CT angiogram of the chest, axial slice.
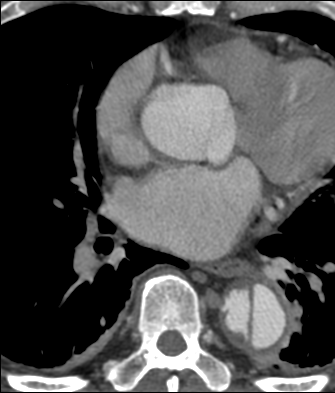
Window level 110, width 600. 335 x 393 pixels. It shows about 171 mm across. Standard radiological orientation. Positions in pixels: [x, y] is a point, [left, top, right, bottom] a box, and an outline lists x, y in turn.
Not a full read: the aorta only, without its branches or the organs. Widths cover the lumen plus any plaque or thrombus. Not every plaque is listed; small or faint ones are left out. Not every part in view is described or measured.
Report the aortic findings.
Proximal ascending aorta [143, 85, 235, 161]: slightly wide (borderline), with no dissection or stenosis, about 39 mm wide, cut at a slant. Patent lumen: about 230 HU.
Descending thoracic aorta [224, 286, 285, 347]: dissected, with a true and a false lumen, 34 x 28 mm. True lumen: outline [233, 291, 246, 291, 248, 295, 249, 311, 247, 333, 245, 334, 240, 330, 236, 332, 227, 324, 229, 316, 227, 315, 228, 311, 224, 308, 225, 299], on the right side. False lumen: outline [255, 286, 266, 287, 270, 291, 269, 295, 274, 295, 285, 315, 283, 317, 285, 325, 281, 334, 272, 344, 263, 347, 255, 347, 252, 342, 253, 306, 257, 304, 257, 300, 254, 298], on the left side, near 260 HU.
The ascending aorta is spared here and on the rest of the scan: Stanford type B.